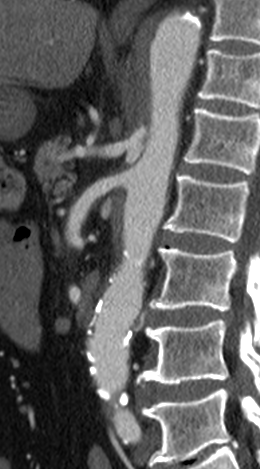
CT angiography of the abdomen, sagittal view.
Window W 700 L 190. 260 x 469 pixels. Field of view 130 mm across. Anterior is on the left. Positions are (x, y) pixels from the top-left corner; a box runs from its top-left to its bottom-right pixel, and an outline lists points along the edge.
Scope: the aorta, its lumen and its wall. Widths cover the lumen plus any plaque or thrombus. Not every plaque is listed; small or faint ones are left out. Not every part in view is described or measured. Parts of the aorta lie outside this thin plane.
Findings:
Aorta from the descending thoracic part to the abdominal part outline (193, 5) (200, 7) (202, 31) (182, 94) (181, 142) (165, 214) (144, 263) (141, 316) (137, 328) (131, 326) (134, 316) (107, 308) (92, 320) (98, 293) (116, 270) (116, 191) (109, 183) (127, 158) (123, 147) (137, 123) (139, 31) (159, 11): dissection, up to about 30 mm wide on this picture. True lumen: outline (176, 13) (192, 21) (199, 41) (177, 105) (177, 138) (161, 218) (145, 258) (134, 264) (142, 271) (141, 306) (135, 316) (128, 316) (102, 304) (115, 273) (128, 258) (123, 236) (127, 191) (122, 184) (112, 187) (109, 183) (145, 154) (153, 111) (151, 44) (162, 21). False lumen: outline (119, 185) (125, 189) (126, 198) (123, 204) (122, 262) (117, 270) (115, 268) (114, 226) (111, 217); outline (159, 11) (172, 11) (173, 14) (161, 21) (150, 44) (148, 62) (152, 109) (148, 137) (141, 158) (133, 166) (119, 173) (119, 169) (127, 158) (127, 151) (135, 142) (133, 133) (139, 110) (135, 99) (137, 93) (137, 80) (134, 76) (135, 45) (146, 19) (150, 19); (175, 160). Wall calcification: (98, 308); (111, 280); (126, 253); (139, 263); (198, 25).
Abdominal aorta outline (100, 309) (134, 317) (130, 326) (137, 332) (126, 363) (131, 378) (122, 391) (127, 403) (122, 408) (132, 414) (134, 418) (131, 420) (107, 420) (96, 393) (96, 381) (87, 368) (88, 359) (83, 352) (86, 323) (89, 316) (92, 321) (98, 319): single lumen, without aneurysm or stenosis, greatest width here about 24 mm. Patent lumen: (109, 359), about 310 HU. Non-calcified plaque or thrombus: (85, 347); (109, 411); (134, 331). Wall calcification: (89, 332); (90, 357); (92, 370); (104, 395); (124, 400); (129, 334).
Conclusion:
Dissection of the descending aorta and abdominal aorta. Calcified plaque and non-calcified plaque or thrombus.